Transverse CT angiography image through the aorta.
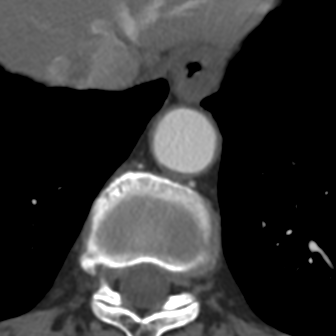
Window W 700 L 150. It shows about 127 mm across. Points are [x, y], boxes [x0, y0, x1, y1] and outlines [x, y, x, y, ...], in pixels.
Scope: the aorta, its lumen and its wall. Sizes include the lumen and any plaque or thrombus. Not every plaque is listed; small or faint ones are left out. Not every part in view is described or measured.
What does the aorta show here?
Aorta: [154, 109, 217, 177]
- finding: not aneurysmal, dissected or narrowed
- size: 26 x 24 mm
- contrast-filled lumen: about 290 HU